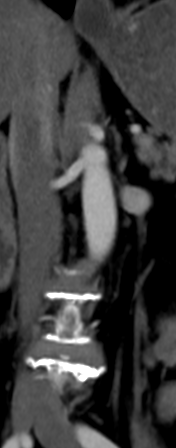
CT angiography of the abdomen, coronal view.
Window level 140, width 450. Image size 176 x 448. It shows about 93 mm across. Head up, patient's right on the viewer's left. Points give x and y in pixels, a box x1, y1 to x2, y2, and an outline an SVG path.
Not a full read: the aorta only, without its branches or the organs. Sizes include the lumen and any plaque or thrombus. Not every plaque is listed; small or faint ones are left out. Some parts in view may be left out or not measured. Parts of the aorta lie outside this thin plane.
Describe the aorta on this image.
Aorta from the diaphragm to the abdominal part x1=80 y1=122 x2=115 y2=262: single lumen, without aneurysm or stenosis, cut off-center by this plane.